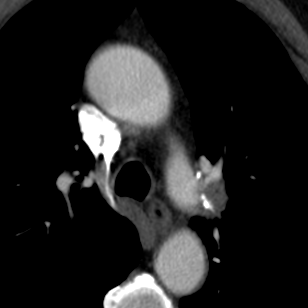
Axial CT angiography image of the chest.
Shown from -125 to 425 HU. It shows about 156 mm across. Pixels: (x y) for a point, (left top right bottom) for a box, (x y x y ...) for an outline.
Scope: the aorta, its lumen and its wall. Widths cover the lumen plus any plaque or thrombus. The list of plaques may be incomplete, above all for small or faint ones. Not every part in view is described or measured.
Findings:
Ascending aorta (88 47 168 124): no dissection or stenosis seen; the true width is hard to judge on this cut, about 34 mm wide, cut at a slant.
Descending aorta (156 233 203 291): no aneurysm, dissection or stenosis, about 24 mm wide, cut at a slant. Contrast-filled lumen: near 220 HU.
Summary:
No dissection or stenosis here.